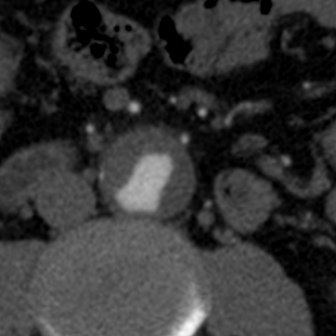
Axial CT angiogram image of the abdomen.
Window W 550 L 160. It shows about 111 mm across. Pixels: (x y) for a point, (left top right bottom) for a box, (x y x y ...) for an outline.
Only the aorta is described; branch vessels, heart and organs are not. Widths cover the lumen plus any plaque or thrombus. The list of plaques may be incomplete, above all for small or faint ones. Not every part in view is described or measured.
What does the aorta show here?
Abdominal aorta outline (136 130 169 134 185 149 194 168 194 189 189 202 164 225 128 225 118 219 101 198 99 167 103 155 118 138): aneurysmal dilatation, 33 x 32 mm. Contrast-filled lumen: outline (152 153 167 155 172 166 169 180 161 189 159 204 152 213 126 211 115 194 131 176 133 166 144 155), near 240 HU. Non-calcified wall material: (121 159), around most of the circumference, about 40 HU.